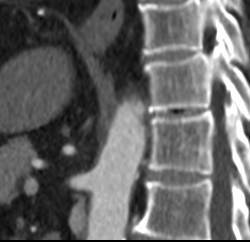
Sagittal CT angiography reformat of the abdominal aorta.
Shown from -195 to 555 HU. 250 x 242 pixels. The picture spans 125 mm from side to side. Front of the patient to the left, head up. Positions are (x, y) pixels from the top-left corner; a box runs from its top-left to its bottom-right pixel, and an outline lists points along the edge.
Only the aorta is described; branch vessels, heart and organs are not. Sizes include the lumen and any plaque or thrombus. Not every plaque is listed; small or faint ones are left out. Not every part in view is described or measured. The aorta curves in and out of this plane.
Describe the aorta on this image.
Abdominal aorta: outline (124, 102) (140, 102) (142, 106) (140, 121) (144, 127) (143, 151) (136, 167) (136, 178) (129, 191) (127, 222) (123, 229) (124, 239) (86, 239) (89, 235) (93, 197) (93, 192) (90, 190) (91, 173) (107, 142) (116, 112)
- finding: no aneurysm, dissection or stenosis
- size: greatest width here about 21 mm